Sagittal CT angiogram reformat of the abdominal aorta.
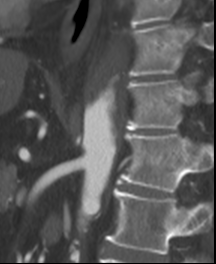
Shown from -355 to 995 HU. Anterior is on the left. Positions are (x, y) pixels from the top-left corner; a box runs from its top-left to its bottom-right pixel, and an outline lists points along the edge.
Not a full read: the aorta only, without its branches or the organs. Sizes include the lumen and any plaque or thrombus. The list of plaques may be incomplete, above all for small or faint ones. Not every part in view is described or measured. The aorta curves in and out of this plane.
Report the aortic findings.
Aorta from the descending thoracic part to the abdominal part outline (115, 45) (124, 45) (116, 55) (122, 64) (124, 99) (118, 157) (106, 177) (97, 211) (84, 216) (86, 171) (74, 165) (74, 160) (83, 153) (89, 89): non-enhancing wall thickening beside the lumen. Lumen: (98, 145). Wall thickening: outline (115, 45) (119, 46) (116, 57) (121, 60) (122, 64) (121, 97) (124, 99) (121, 126) (118, 128) (119, 146) (114, 143) (111, 131) (113, 125) (110, 110) (113, 105) (113, 93) (107, 90) (92, 104) (86, 105) (92, 81) (98, 79) (98, 69) (106, 63), about 60 HU.